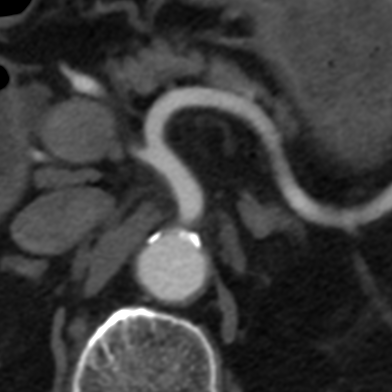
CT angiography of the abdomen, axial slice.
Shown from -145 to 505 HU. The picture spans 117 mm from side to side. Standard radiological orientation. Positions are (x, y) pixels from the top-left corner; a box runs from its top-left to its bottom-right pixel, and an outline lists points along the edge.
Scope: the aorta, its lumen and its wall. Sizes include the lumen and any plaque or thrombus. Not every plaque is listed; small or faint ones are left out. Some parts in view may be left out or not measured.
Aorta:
Abdominal aorta (142, 235)-(202, 297): not aneurysmal, dissected or narrowed, 20 x 18 mm. Contrast-filled lumen: near 280 HU. Wall calcification: (154, 238), along the right anterior wall; (196, 244), on the left anterior side.
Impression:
No aneurysm, dissection or stenosis here. Atherosclerosis, with aortic wall calcification.